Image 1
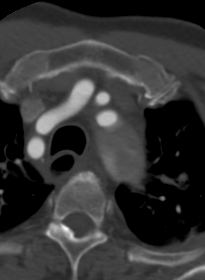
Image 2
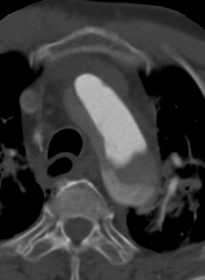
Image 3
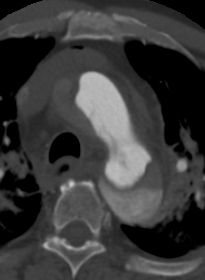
Axial CT angiography series of the aorta from top to bottom.
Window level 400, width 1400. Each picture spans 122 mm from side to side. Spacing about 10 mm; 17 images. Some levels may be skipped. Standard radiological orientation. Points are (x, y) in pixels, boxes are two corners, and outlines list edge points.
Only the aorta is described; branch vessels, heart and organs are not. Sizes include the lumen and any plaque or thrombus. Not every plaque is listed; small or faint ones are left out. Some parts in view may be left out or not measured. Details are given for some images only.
Image 3. Aortic arch outline (75, 67) (109, 74) (124, 88) (133, 134) (151, 149) (160, 165) (161, 197) (150, 217) (141, 221) (127, 221) (111, 209) (100, 189) (100, 180) (109, 158) (107, 144) (96, 134) (69, 125) (56, 107) (51, 96) (53, 82) (62, 72): dissection, cut lengthwise, about 36 mm wide. True lumen: (107, 114). False lumen: (65, 88); (137, 202).
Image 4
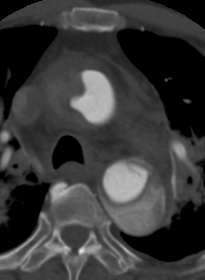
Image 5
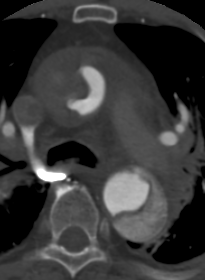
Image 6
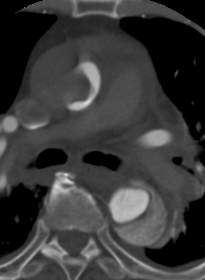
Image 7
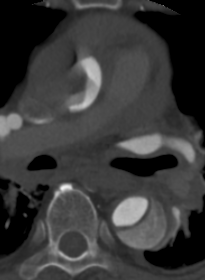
Image 6. Ascending aorta outline (65, 42) (79, 43) (94, 51) (103, 63) (107, 77) (106, 90) (98, 105) (89, 113) (72, 118) (55, 116) (44, 109) (36, 100) (31, 84) (32, 70) (40, 55) (49, 47): dissection, with two lumens, about 46 mm across. True lumen: (76, 106), on the posterior side; (90, 70), on the left side. False lumen: (55, 78), around most of the circumference, about 70 HU. Descending thoracic aorta outline (132, 182) (142, 182) (157, 188) (170, 202) (172, 219) (169, 229) (160, 239) (148, 245) (137, 245) (127, 242) (117, 233) (111, 219) (109, 209) (111, 197) (117, 190) (127, 187): dissected, with a true and a false lumen, 39 x 36 mm. True lumen: (127, 204), along the right anterior wall. False lumen: (151, 225), along the left posterior wall, about 280 HU.
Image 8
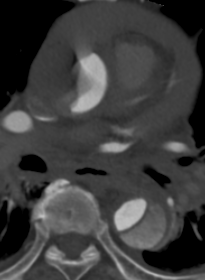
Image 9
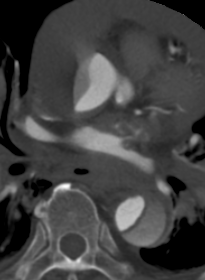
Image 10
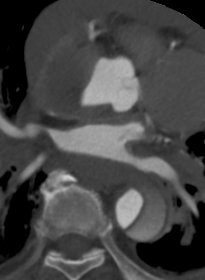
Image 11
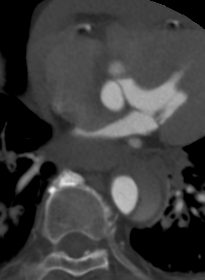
Image 10. Ascending aorta outline (78, 45) (94, 47) (111, 58) (123, 56) (131, 61) (135, 76) (140, 80) (140, 99) (130, 109) (126, 112) (110, 110) (95, 119) (78, 122) (61, 116) (52, 108) (44, 93) (43, 80) (45, 70) (57, 54) (68, 47): dissection, with two lumens, measuring 60 by 44 mm. True lumen: (113, 82), on the left side. False lumen: (65, 78), along the right wall, near 40 HU. Descending thoracic aorta outline (141, 184) (149, 184) (160, 190) (164, 194) (169, 206) (169, 218) (165, 227) (148, 239) (137, 239) (129, 235) (118, 224) (115, 214) (117, 200) (129, 189): dissected, with a true and a false lumen, about 32 mm across. True lumen: (128, 206), along the right wall. False lumen: (154, 216), along the left wall, near 240 HU.
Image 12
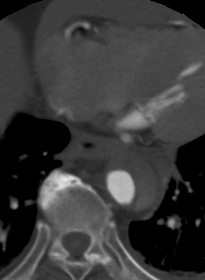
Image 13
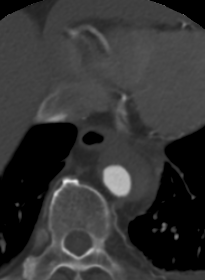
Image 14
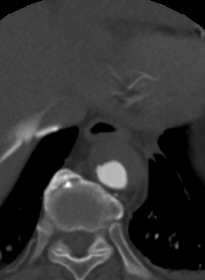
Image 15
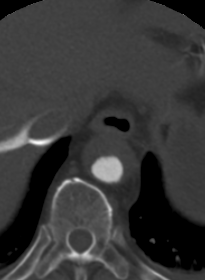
Image 15. Aorta outline (98, 135) (117, 135) (124, 138) (131, 145) (134, 152) (134, 165) (131, 172) (124, 179) (117, 182) (98, 182) (91, 179) (84, 172) (81, 165) (82, 149) (92, 138): dissected, with a true and a false lumen, measuring 33 by 29 mm. True lumen: (108, 169), on the posterior side. False lumen: (106, 146), around most of the circumference, about 40 HU.
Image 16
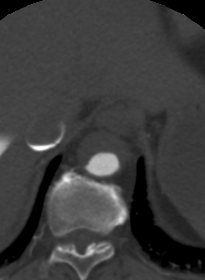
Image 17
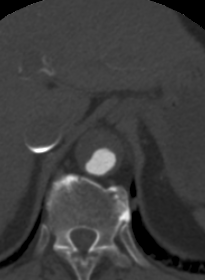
Image 16. Aorta outline (94, 129) (110, 130) (120, 139) (124, 146) (123, 163) (114, 173) (107, 177) (94, 177) (90, 175) (80, 166) (77, 160) (77, 146) (80, 139): dissection, measuring 30 by 29 mm. True lumen: (103, 164), along the posterior wall. False lumen: (98, 141), along the anterior wall, near 40 HU.
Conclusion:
Dissection of the ascending aorta, aortic arch and descending thoracic aorta, seen from images 1 to 17, widest on image 9 (short axis about 54 mm). The ascending aorta is involved: Stanford type A.